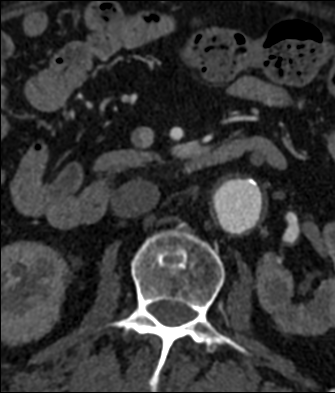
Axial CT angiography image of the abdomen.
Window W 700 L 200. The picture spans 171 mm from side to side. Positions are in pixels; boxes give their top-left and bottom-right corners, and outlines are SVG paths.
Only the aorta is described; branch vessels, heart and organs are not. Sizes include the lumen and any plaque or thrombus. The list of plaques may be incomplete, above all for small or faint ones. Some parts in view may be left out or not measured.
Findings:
Abdominal aorta x1=215 y1=179 x2=260 y2=232: mild dilatation, measuring 28 by 24 mm. Lumen: about 290 HU. Calcified plaque: (x=251, y=181), along the left anterior wall.
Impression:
Mild dilatation of the abdominal aorta. Calcified plaque.